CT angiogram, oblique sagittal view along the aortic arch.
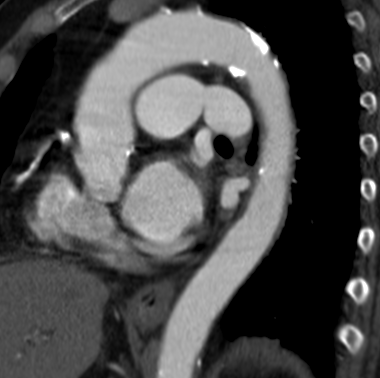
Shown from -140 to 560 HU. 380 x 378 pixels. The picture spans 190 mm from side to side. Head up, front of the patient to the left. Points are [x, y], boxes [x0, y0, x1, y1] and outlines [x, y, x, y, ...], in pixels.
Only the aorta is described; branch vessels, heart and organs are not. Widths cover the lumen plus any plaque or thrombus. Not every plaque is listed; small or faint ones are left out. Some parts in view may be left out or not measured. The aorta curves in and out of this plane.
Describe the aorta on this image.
[{"segment": "aorta from the ascending part to the diaphragm", "location": "[76, 8, 294, 377]", "finding": "single lumen, without aneurysm or stenosis", "size": "cut off-center by this plane", "non-calcified wall material": "outline [249, 194, 252, 197, 247, 211, 240, 218, 241, 209]; outline [243, 79, 249, 81, 252, 88, 251, 93, 243, 87]", "wall calcification": "[127, 153]; [205, 62]; [236, 72]; [261, 171]; [264, 47]; [276, 63]"}]